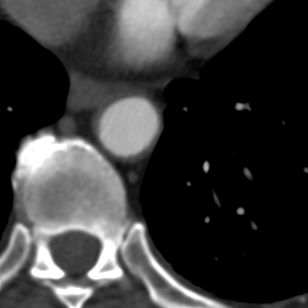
Transverse CT angiography image through the chest.
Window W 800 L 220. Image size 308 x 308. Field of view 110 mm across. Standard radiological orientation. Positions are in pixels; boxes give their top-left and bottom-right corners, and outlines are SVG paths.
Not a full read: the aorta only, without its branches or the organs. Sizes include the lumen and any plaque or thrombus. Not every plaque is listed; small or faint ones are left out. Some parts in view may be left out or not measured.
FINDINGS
Descending aorta x1=95 y1=97 x2=157 y2=159: single lumen, without aneurysm or stenosis, about 23 mm across. Patent lumen: about 370 HU.
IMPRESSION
No aneurysm, dissection or stenosis here.